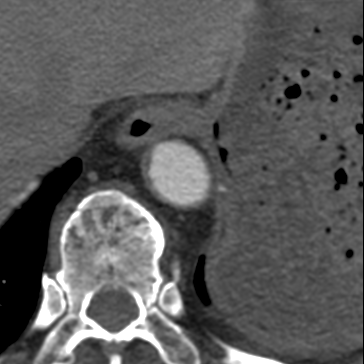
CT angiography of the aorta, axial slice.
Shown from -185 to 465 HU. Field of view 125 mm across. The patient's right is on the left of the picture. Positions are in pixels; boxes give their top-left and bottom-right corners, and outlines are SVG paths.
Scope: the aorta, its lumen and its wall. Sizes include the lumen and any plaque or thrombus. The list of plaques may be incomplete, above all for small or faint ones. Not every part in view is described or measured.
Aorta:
Aorta x1=152 y1=143 x2=205 y2=202: not aneurysmal, dissected or narrowed, short axis about 18 mm (oblique cut).
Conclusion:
No aneurysm, dissection or stenosis here.